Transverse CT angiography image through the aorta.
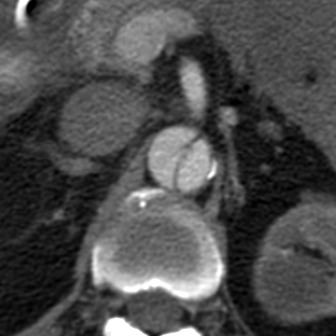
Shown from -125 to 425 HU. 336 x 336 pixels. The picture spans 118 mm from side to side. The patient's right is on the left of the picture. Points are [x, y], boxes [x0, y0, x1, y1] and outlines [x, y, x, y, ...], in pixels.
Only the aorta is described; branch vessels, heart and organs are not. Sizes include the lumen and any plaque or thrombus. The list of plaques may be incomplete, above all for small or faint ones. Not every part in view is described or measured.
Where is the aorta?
[150, 127, 219, 191].
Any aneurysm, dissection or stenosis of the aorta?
Dissection.
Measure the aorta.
25 x 21 mm.
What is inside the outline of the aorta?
True lumen: outline [198, 140, 203, 140, 208, 146, 211, 162, 206, 166, 210, 171, 198, 187, 180, 191, 178, 173, 186, 158, 185, 151], along the left posterior wall. False lumen: outline [171, 127, 185, 127, 194, 135, 173, 158, 171, 186, 167, 187, 153, 175, 150, 148, 153, 141], along the right anterior wall, near 230 HU. Wall calcification: [211, 174], along the left wall.